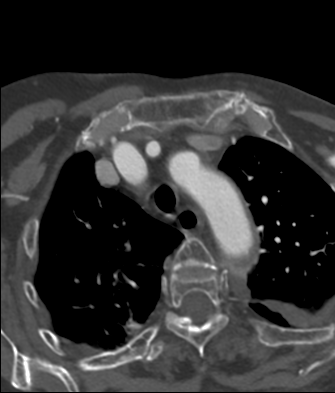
CT angiogram of the upper chest, axial slice.
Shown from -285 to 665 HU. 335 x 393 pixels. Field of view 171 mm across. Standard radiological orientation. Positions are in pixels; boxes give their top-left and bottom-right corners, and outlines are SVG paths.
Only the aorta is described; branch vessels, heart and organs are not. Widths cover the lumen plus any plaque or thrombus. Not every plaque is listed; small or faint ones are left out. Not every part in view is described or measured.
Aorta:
Aortic arch outline M182 152L194 153L204 169L222 177L233 188L251 232V243L244 252L228 253L221 246L204 208L170 172V161L175 155Z: no aneurysm, dissection or stenosis, cut off-center by this plane.
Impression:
No aneurysm, dissection or stenosis here.